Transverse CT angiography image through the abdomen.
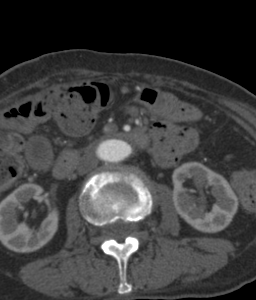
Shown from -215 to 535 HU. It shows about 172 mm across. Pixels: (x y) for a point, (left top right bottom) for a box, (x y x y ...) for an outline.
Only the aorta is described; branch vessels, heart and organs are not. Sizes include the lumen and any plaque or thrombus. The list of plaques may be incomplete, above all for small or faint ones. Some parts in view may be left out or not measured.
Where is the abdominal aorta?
(97 139 132 161).
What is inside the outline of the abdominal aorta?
Lumen: about 340 HU.
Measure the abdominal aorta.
Short axis about 15 mm (oblique cut).
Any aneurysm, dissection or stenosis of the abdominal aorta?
Not aneurysmal, dissected or narrowed.